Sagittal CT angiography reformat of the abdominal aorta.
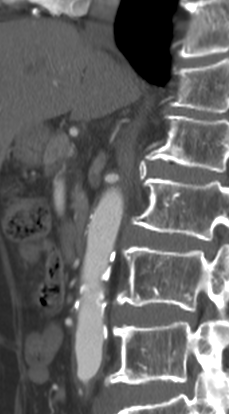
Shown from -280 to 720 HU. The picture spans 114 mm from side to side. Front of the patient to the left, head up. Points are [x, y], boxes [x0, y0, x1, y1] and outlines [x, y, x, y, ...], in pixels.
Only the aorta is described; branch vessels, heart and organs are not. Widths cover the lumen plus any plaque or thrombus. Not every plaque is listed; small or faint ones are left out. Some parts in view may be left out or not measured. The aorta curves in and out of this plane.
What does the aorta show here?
Abdominal aorta outline [108, 174, 118, 175, 128, 201, 107, 291, 106, 373, 94, 384, 92, 393, 79, 393, 71, 373, 71, 356, 83, 261, 83, 232, 93, 203, 107, 187, 104, 179]: not aneurysmal, dissected or narrowed, up to about 18 mm wide on this picture. Lumen: outline [111, 187, 122, 197, 122, 215, 113, 248, 107, 257, 108, 265, 101, 273, 104, 294, 96, 299, 103, 300, 100, 364, 94, 375, 83, 381, 77, 375, 75, 342, 80, 293, 89, 289, 83, 281, 86, 232, 100, 199], near 400 HU. Non-calcified plaque or thrombus: [86, 386]; [119, 187]; [123, 222]. Calcified plaque: [77, 303]; [82, 288]; [103, 305]; [105, 331]; [106, 276]; [112, 256].